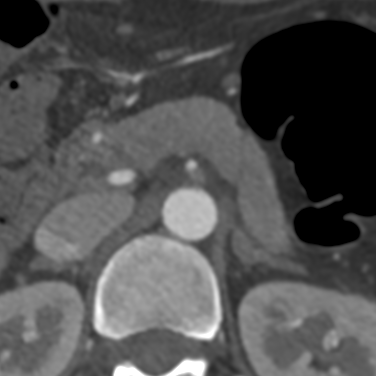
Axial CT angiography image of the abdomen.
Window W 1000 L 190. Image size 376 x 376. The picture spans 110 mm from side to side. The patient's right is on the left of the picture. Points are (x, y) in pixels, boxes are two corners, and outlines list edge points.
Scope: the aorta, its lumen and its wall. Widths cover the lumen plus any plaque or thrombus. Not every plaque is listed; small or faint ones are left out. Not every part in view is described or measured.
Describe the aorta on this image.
Abdominal aorta outline (179, 189) (199, 189) (213, 201) (216, 222) (203, 237) (183, 239) (164, 223) (166, 199): unremarkable, about 15 mm across. Contrast-filled lumen: near 410 HU.